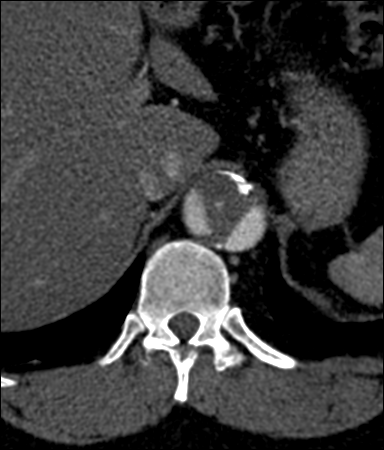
Transverse CT angiogram image through the aorta.
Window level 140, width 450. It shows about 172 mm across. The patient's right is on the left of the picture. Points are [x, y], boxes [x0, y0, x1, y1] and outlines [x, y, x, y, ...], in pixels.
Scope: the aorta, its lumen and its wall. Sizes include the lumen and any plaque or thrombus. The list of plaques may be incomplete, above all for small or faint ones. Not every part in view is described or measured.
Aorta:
Aorta [186, 171, 263, 249]: dissected and aneurysmal, diameter about 35 mm. True lumen: outline [254, 208, 260, 210, 263, 222, 260, 234, 251, 245, 242, 249, 225, 248, 228, 237], along the left posterior wall, about 210 HU. False lumen: [196, 220], on the right side, near 190 HU. Non-calcified plaque or thrombus: [223, 217]. Calcified plaque: [238, 178], along the left anterior wall.
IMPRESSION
Aneurysm with dissection of the aorta. Aortic wall calcification.